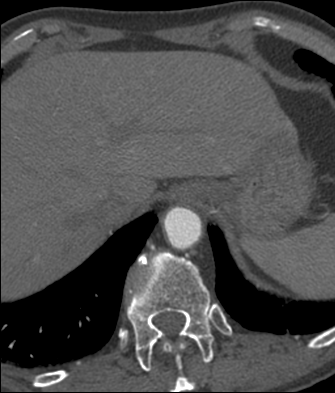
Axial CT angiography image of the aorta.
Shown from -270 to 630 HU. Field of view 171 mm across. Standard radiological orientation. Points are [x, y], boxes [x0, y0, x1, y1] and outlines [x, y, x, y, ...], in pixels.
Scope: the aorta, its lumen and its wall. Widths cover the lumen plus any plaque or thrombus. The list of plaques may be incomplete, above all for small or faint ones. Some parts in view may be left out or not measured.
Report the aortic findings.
Aorta: [161, 203, 202, 249]
- finding: single lumen, without aneurysm or stenosis
- size: 25 x 21 mm
- lumen: outline [176, 207, 185, 208, 196, 214, 201, 226, 198, 239, 185, 248, 175, 247, 169, 240, 165, 229, 166, 215], near 400 HU